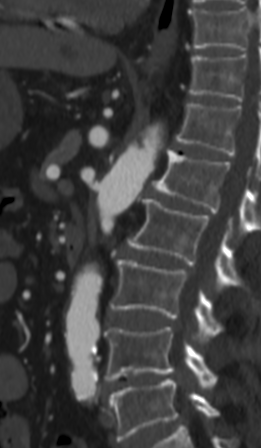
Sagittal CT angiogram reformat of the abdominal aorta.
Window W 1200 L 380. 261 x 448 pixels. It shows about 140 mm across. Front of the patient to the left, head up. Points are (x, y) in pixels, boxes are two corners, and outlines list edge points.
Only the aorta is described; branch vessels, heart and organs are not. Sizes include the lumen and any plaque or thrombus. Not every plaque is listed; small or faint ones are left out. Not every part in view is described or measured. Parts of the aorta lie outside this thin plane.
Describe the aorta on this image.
Abdominal aorta outline (152, 125) (158, 125) (160, 129) (160, 156) (145, 179) (138, 198) (114, 216) (113, 224) (103, 224) (95, 188) (129, 144) (143, 144) (144, 134): single lumen, without aneurysm or stenosis, up to about 21 mm wide on this picture.
Abdominal aorta (64, 267)-(104, 391): single lumen, without aneurysm or stenosis, up to about 18 mm wide on this picture. Non-calcified wall material: (66, 306); (101, 271). Calcified plaque: (94, 349); (95, 377).